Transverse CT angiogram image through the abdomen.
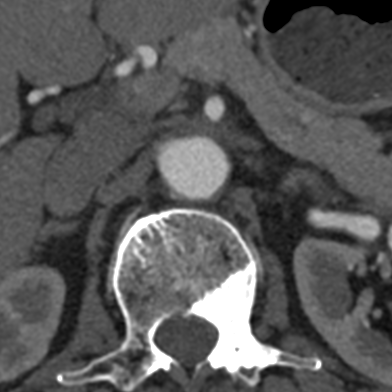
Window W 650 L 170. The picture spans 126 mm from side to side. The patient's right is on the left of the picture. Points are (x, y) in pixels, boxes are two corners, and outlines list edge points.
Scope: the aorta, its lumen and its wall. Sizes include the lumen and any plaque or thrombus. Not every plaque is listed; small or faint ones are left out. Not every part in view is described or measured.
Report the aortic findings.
Abdominal aorta (162, 138)-(224, 196): single lumen, without aneurysm or stenosis, diameter about 20 mm.